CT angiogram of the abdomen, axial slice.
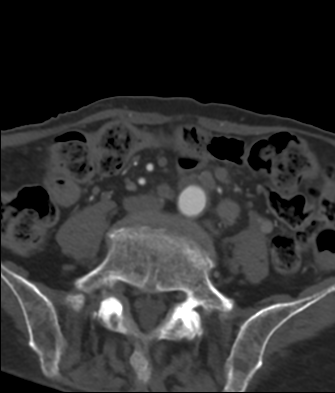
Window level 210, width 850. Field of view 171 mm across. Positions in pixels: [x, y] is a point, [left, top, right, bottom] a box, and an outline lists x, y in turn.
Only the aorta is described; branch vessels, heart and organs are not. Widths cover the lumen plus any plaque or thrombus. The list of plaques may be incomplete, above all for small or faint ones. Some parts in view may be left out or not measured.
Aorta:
Abdominal aorta [179, 187, 203, 214]: single lumen, without aneurysm or stenosis, 15 x 13 mm. Contrast-filled lumen: about 350 HU.
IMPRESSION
No aneurysm, dissection or stenosis here.